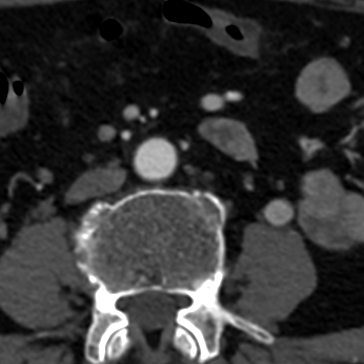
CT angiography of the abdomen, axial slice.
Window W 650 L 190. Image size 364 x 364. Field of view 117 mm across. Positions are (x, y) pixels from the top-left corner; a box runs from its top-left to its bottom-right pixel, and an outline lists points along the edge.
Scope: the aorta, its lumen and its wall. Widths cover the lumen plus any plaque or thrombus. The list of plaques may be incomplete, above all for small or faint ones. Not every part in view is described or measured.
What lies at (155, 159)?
Lumen of the abdominal aorta.
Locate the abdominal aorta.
(134, 138)-(175, 179).
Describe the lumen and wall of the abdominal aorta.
Lumen: about 320 HU.
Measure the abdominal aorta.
About 14 mm across.
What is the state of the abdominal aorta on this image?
No aneurysm, dissection or stenosis.